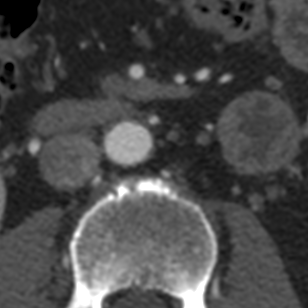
Axial CT angiography image of the abdomen.
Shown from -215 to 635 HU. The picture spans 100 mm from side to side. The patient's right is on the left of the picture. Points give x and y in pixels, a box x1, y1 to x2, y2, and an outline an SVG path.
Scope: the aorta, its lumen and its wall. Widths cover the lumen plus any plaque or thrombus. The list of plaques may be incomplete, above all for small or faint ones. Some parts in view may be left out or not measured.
Aorta:
Abdominal aorta outline M119 124L141 126L149 136L146 152L131 163L112 158L106 150V137Z: not aneurysmal, dissected or narrowed, about 14 mm across.
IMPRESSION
No aneurysm, dissection or stenosis here.